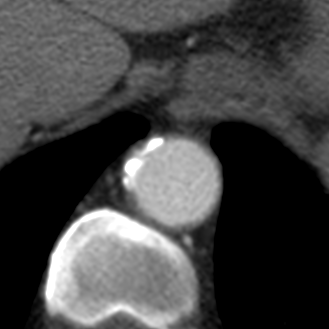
Axial CT angiogram image of the aorta.
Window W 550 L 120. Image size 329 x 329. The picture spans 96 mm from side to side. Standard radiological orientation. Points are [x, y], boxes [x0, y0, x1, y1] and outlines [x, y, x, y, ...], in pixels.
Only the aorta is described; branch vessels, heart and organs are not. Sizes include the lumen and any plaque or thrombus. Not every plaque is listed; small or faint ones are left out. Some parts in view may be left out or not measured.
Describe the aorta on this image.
Aorta [124, 139, 217, 225]: single lumen, without aneurysm or stenosis, about 27 mm across. Wall calcification: [130, 166], on the right side; [154, 143], on the right anterior side.